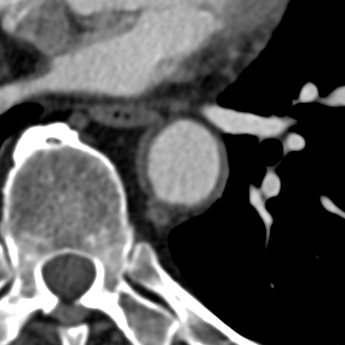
Transverse CT angiography image through the chest.
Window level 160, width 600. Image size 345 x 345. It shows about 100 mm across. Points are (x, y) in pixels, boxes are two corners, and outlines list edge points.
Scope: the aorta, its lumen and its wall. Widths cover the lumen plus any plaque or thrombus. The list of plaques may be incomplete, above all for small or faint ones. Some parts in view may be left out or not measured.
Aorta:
Descending thoracic aorta (140, 121)-(226, 207): not aneurysmal, dissected or narrowed, 27 x 24 mm. Lumen: (184, 163), near 260 HU. Non-calcified plaque or thrombus: outline (163, 121) (170, 125) (150, 147) (148, 175) (153, 185) (149, 188) (140, 175) (140, 146) (146, 134), along the right wall; outline (220, 152) (226, 158) (226, 177) (217, 195) (201, 206) (198, 201) (215, 184), on the left posterior side.
IMPRESSION
No aneurysm, dissection or stenosis here. Atherosclerosis, with non-calcified plaque or thrombus.